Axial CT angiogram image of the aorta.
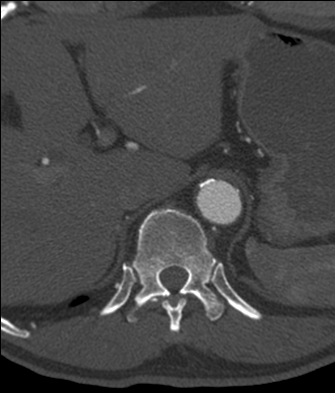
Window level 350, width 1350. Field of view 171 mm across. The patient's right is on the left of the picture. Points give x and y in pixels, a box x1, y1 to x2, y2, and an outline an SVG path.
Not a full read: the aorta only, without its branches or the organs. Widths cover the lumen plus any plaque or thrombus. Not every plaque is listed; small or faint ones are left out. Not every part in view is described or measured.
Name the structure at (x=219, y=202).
Contrast-filled lumen of the aorta.
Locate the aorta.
x1=197 y1=179 x2=240 y2=223.
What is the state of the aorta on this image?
No aneurysm, dissection or stenosis.
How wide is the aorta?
Measuring 25 by 21 mm.
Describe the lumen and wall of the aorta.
Contrast-filled lumen: near 490 HU. Calcified plaque: (x=202, y=185), on the right anterior side.